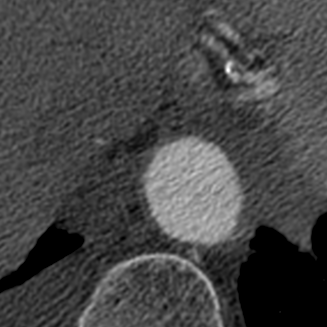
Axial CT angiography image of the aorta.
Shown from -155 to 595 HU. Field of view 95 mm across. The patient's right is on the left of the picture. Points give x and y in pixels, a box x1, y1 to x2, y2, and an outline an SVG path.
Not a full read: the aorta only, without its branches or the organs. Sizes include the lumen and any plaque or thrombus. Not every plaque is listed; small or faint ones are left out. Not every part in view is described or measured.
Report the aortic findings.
Aorta outline M179 138H200L218 147L238 176L240 213L233 233L223 241H182L170 236L151 212L144 192V174L154 154Z: no aneurysm, dissection or stenosis, about 27 mm wide, cut at a slant.